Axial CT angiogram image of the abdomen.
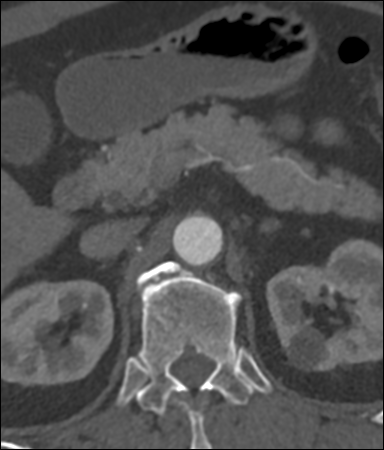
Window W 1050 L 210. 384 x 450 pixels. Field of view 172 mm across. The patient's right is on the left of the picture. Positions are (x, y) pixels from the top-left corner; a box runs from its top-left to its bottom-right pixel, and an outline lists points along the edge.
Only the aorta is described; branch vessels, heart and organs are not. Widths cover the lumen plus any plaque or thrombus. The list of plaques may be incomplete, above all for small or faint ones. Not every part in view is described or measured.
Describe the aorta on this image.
[{"segment": "abdominal aorta", "location": "(173, 212)-(221, 264)", "finding": "no aneurysm, dissection or stenosis", "size": "23 x 22 mm"}]